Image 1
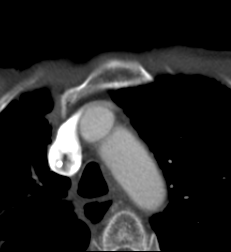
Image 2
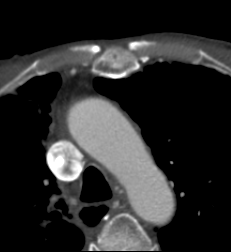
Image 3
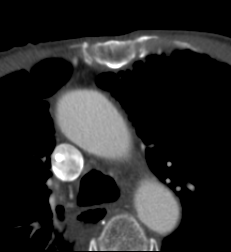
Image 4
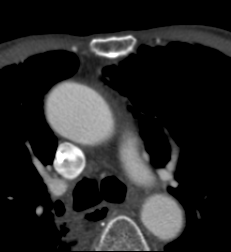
Axial CT angiogram series of the aorta from top to bottom.
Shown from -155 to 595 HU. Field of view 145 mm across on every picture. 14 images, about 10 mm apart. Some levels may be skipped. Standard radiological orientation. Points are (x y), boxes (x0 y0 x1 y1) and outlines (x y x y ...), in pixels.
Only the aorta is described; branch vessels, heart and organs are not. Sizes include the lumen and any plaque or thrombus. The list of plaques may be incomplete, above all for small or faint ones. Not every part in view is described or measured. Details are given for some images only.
Image 4. Ascending aorta (47 83 112 144): no dissection or stenosis seen; the true width is hard to judge on this cut, about 34 mm wide, cut at a slant. Descending thoracic aorta (141 195 181 238): no aneurysm, dissection or stenosis, measuring 28 by 24 mm.
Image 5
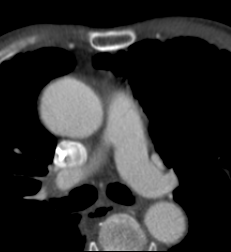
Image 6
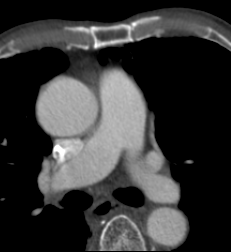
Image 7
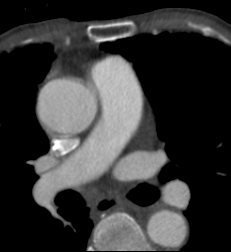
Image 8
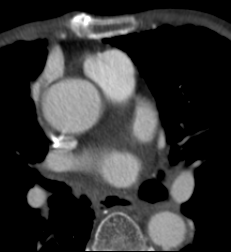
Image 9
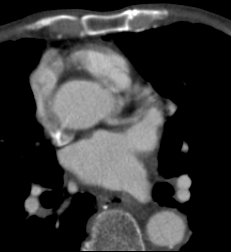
Image 5. Ascending aorta (41 77 101 136): borderline in width, below aneurysm size; no dissection or stenosis, about 38 mm across. Descending thoracic aorta (145 203 184 241): single lumen, without aneurysm or stenosis, 26 x 23 mm.
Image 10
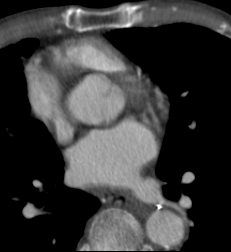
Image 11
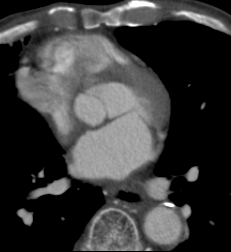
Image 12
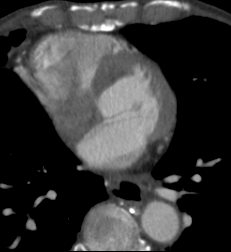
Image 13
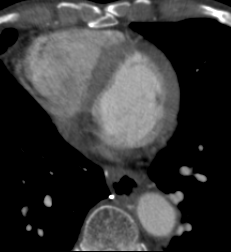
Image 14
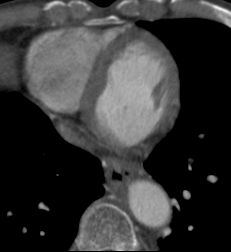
Image 10. Proximal ascending aorta (69 76 123 121): single lumen, without aneurysm or stenosis, short axis about 28 mm (oblique cut). Descending thoracic aorta (145 207 190 250): not aneurysmal, dissected or narrowed, partly outside the picture. Lumen: (165 229). Non-calcified plaque or thrombus: (186 234), along the left wall.
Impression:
Mild dilatation of the aortic arch, seen on image 2. Borderline calibre of the ascending aorta, seen from images 3 to 8. No dissection or stenosis on these images. Atherosclerosis, with non-calcified plaque or thrombus.